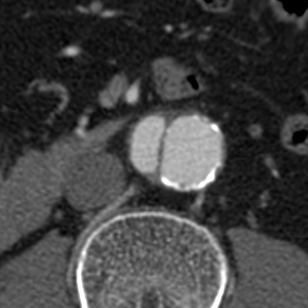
Transverse CT angiogram image through the abdomen.
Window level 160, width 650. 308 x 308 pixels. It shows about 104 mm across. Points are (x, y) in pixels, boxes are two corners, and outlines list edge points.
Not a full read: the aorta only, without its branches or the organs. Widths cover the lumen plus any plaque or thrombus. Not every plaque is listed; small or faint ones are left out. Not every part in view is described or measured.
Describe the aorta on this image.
Abdominal aorta: (128, 106)-(221, 189)
- finding: dissected, with a true and a false lumen
- size: 33 x 28 mm
- true lumen: outline (180, 116) (192, 116) (194, 120) (212, 126) (215, 137) (221, 141) (221, 158) (215, 166) (202, 181) (188, 185) (180, 185) (160, 170) (166, 134), on the left side, about 280 HU
- false lumen: outline (148, 116) (161, 116) (165, 127) (157, 148) (155, 170) (143, 173) (130, 158) (130, 140) (134, 128), on the right side, near 280 HU
- non-calcified plaque or thrombus: (150, 178), on the right posterior side; (170, 113), on the anterior side
- calcified plaque: (165, 181), along the posterior wall; (210, 177), along the left posterior wall; (214, 127), on the left anterior side